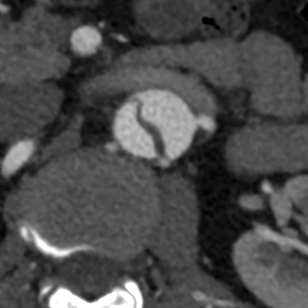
CT angiography of the aorta, axial slice.
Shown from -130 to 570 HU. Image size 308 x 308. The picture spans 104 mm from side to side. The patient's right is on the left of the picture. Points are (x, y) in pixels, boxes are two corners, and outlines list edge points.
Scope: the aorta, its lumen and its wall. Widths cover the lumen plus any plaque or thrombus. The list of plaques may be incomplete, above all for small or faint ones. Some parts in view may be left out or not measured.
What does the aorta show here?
Aorta (115, 89)-(195, 160): dissection, with two lumens, diameter about 25 mm. True lumen: (138, 141), along the right wall, near 360 HU. False lumen: (171, 117), along the left anterior wall, near 340 HU.